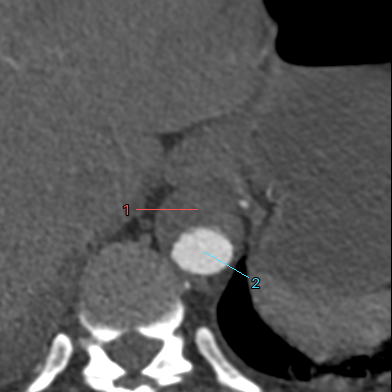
Axial CT angiogram image of the chest.
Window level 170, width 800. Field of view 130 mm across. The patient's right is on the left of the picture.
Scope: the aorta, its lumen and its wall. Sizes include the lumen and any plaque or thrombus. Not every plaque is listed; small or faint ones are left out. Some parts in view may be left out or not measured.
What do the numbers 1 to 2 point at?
1. Non-calcified wall material in the descending aorta.
2. True lumen of the descending aorta.
Dissection of the descending aorta.